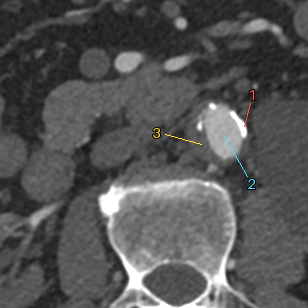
CT angiography of the abdomen, axial slice.
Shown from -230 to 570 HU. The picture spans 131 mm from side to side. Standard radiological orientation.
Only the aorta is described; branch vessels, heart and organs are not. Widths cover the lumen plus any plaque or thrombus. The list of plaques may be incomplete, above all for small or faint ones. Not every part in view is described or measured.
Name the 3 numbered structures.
1. Calcified plaque in the abdominal aorta.
2. True lumen of the abdominal aorta.
3. Non-calcified plaque or thrombus in the abdominal aorta.
Dissection of the abdominal aorta. Aortic wall calcification.